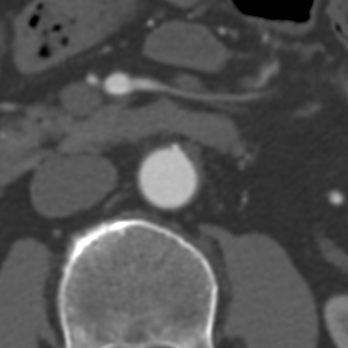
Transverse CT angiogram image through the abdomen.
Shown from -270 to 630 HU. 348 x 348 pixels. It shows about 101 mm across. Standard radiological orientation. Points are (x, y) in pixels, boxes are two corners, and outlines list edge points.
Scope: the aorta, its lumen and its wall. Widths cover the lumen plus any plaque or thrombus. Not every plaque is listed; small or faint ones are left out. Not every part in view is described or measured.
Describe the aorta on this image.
Abdominal aorta outline (166, 146) (178, 146) (199, 165) (197, 188) (178, 207) (157, 207) (143, 195) (138, 183) (143, 160): not aneurysmal, dissected or narrowed, 19 x 18 mm.